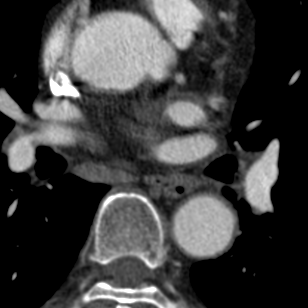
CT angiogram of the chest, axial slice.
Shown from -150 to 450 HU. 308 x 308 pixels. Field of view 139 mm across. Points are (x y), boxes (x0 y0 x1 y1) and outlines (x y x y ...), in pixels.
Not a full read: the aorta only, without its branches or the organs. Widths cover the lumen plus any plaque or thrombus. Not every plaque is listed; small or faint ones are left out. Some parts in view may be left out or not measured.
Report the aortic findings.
Ascending aorta (70 19 174 90): single lumen, without dissection or stenosis; this cut does not show the true width, about 32 mm wide, cut at a slant.
Descending aorta (174 196 234 256): not aneurysmal, dissected or narrowed, measuring 28 by 27 mm.